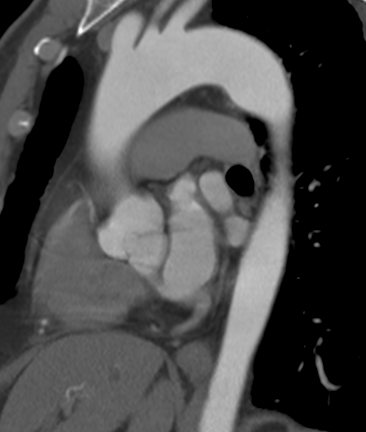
CT angiogram, oblique sagittal view along the aortic arch.
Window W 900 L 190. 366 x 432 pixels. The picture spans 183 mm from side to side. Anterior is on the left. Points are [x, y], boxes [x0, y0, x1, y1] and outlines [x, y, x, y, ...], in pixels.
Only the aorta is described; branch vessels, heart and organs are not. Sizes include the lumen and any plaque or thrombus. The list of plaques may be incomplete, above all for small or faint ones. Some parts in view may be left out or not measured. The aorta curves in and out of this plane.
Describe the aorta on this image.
Aorta from the ascending part to the descending thoracic part outline [182, 25, 184, 32, 234, 32, 269, 52, 288, 90, 284, 121, 283, 117, 276, 124, 240, 106, 218, 81, 200, 81, 145, 116, 114, 156, 97, 148, 93, 131, 96, 105, 113, 45, 134, 38, 131, 45, 138, 47, 145, 35]: no aneurysm, dissection or stenosis, greatest width here about 32 mm.
Aorta from the descending thoracic part to the diaphragm outline [277, 194, 277, 198, 281, 197, 282, 205, 284, 205, 284, 248, 272, 297, 246, 360, 232, 412, 232, 420, 229, 423, 229, 431, 201, 431, 204, 413, 211, 396, 214, 375, 221, 360, 229, 328, 230, 311, 240, 268, 264, 211, 269, 205, 269, 200]: no aneurysm, dissection or stenosis, up to about 19 mm wide on this picture.